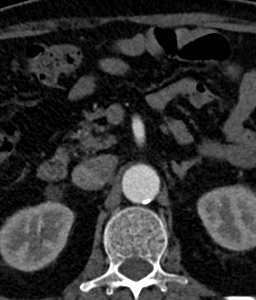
Axial CT angiography image of the abdomen.
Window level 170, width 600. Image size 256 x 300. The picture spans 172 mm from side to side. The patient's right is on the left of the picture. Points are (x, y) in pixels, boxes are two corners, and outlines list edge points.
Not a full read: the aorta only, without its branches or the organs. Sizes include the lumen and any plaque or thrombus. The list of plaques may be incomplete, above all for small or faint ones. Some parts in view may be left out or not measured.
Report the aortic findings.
Abdominal aorta outline (138, 165) (147, 166) (158, 177) (158, 189) (154, 197) (147, 203) (133, 201) (123, 190) (123, 177) (125, 173) (132, 167): not aneurysmal, dissected or narrowed, diameter about 25 mm. Calcified plaque: (146, 201), on the posterior side.